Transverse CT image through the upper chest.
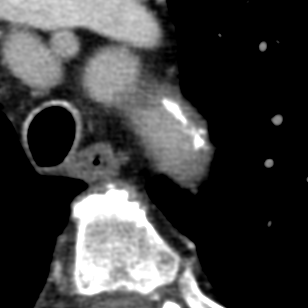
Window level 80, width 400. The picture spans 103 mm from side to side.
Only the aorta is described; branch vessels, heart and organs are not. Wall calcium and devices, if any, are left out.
Aortic parts shown: aortic arch.
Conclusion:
Contrast-enhanced, venous phase. Attenuation in the aorta is near 120 HU. No aneurysm or dissection.